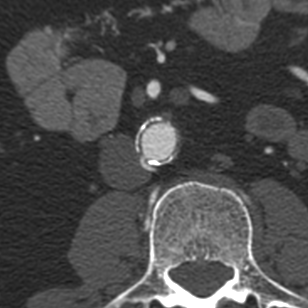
Transverse CT angiography image through the abdomen.
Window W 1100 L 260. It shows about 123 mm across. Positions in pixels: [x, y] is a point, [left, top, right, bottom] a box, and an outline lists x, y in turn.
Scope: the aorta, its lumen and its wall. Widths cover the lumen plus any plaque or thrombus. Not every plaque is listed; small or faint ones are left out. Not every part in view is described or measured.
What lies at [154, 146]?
Patent lumen of the abdominal aorta.
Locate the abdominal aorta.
[133, 117, 181, 165].
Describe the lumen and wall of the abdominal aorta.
Patent lumen: about 510 HU. Wall calcification: [152, 162], along the posterior wall.
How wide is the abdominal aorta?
Measuring 19 by 19 mm.
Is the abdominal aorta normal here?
No aneurysm, dissection or stenosis.